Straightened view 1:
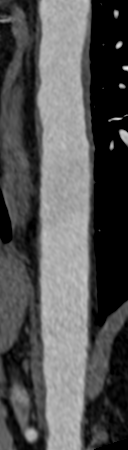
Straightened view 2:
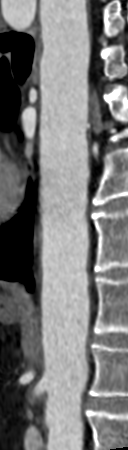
Straightened (curved planar) CT angiography reformats of the aorta in two planes at right angles.
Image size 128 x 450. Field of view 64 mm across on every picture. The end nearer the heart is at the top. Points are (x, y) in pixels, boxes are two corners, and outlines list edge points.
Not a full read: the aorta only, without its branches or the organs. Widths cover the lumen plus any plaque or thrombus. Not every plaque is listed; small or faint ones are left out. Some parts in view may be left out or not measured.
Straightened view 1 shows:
Aorta from the descending thoracic part to the abdominal part outline (38, 0) (89, 0) (92, 16) (84, 32) (93, 143) (87, 150) (81, 410) (86, 418) (78, 433) (83, 449) (48, 449) (37, 308) (43, 227): not aneurysmal, dissected or narrowed, greatest width here about 26 mm. Non-calcified wall material: outline (37, 114) (40, 115) (43, 125) (41, 136) (38, 134); (83, 418); outline (85, 36) (88, 37) (89, 47) (87, 52) (88, 98) (90, 100) (88, 121) (93, 139) (91, 145) (86, 139) (80, 80) (80, 60).
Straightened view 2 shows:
Aorta from the descending thoracic part to the abdominal part outline (41, 0) (88, 0) (84, 4) (89, 5) (88, 172) (83, 215) (89, 294) (86, 376) (79, 393) (80, 449) (48, 449) (50, 432) (41, 422) (49, 397) (44, 382) (44, 185) (38, 140) (44, 46): single lumen, without aneurysm or stenosis, up to about 24 mm wide on this picture.
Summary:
No aneurysm, dissection or stenosis here. Atherosclerosis, with non-calcified plaque or thrombus.